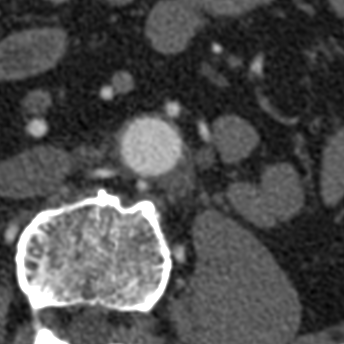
Transverse CT angiogram image through the abdomen.
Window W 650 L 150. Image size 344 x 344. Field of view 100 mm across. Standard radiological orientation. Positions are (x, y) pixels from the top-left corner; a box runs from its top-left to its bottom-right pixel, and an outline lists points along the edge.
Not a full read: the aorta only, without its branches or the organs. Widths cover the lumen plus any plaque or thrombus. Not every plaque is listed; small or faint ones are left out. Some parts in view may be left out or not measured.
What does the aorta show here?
Abdominal aorta (120, 118)-(181, 175): single lumen, without aneurysm or stenosis, about 18 mm across.